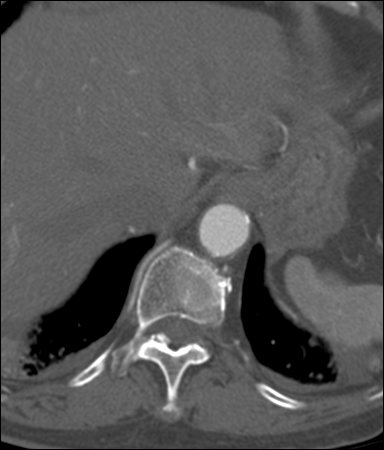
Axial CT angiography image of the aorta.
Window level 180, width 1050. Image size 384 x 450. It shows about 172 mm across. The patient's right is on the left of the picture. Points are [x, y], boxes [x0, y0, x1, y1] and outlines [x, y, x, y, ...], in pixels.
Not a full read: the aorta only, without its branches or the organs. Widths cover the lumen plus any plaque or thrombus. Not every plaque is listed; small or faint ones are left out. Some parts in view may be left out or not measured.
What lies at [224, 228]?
Contrast-filled lumen of the aorta.
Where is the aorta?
Outline [218, 204, 230, 204, 243, 210, 249, 217, 249, 227, 248, 237, 234, 251, 222, 257, 213, 257, 204, 251, 200, 241, 200, 223, 203, 216].
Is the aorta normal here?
Not aneurysmal, dissected or narrowed.
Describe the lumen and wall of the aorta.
Contrast-filled lumen: near 380 HU.
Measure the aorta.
Measuring 25 by 21 mm.